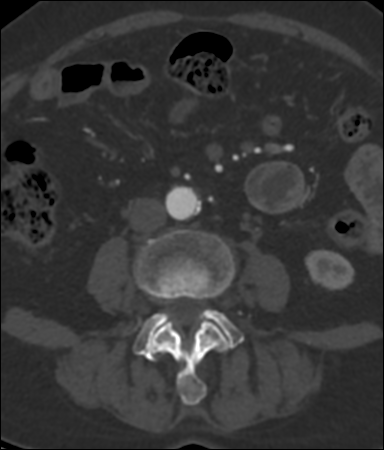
CT angiography of the abdomen, axial slice.
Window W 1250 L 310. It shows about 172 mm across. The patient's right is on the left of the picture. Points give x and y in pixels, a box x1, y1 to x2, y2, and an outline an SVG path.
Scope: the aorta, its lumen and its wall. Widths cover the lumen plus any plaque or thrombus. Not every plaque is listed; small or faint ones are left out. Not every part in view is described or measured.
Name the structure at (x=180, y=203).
Contrast-filled lumen of the abdominal aorta.
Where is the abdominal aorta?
x1=167 y1=186 x2=200 y2=218.
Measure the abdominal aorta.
16 x 15 mm.
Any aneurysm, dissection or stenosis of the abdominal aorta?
No aneurysm, dissection or stenosis.
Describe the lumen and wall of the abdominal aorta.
Contrast-filled lumen: about 500 HU.